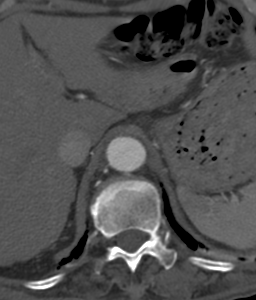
Transverse CT angiogram image through the aorta.
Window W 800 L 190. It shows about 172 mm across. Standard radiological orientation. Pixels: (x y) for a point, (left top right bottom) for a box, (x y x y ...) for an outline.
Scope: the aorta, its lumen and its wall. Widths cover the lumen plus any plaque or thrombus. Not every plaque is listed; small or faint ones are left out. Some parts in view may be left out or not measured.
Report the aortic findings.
[{"segment": "aorta", "location": "outline (117 138 130 138 139 143 144 151 144 157 138 166 131 170 125 170 118 169 110 163 108 148)", "finding": "no aneurysm, dissection or stenosis", "size": "about 24 mm across", "lumen": "near 280 HU"}]